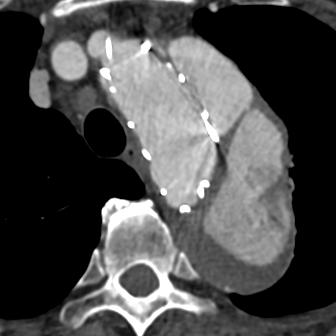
Axial CT angiogram image of the upper chest.
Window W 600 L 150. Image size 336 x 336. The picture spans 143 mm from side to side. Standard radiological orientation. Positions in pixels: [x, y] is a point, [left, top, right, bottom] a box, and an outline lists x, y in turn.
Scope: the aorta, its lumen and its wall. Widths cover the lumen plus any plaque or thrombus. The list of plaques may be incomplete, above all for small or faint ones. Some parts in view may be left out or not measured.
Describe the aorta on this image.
Aortic arch: outline [98, 30, 118, 40, 151, 40, 160, 46, 182, 37, 204, 41, 236, 68, 282, 123, 287, 139, 282, 166, 293, 232, 288, 264, 272, 283, 234, 290, 214, 283, 193, 265, 171, 232, 157, 196, 151, 155, 102, 86, 101, 62, 88, 53, 88, 40]
- finding: aneurysm with dissection
- size: seen along its length, about 57 mm in width
- true lumen: outline [98, 30, 139, 40, 139, 53, 153, 54, 176, 85, 188, 82, 214, 141, 203, 163, 212, 171, 192, 188, 194, 204, 176, 204, 152, 180, 153, 155, 108, 95, 118, 89, 103, 86, 115, 72, 88, 53]
- false lumen: outline [182, 37, 225, 57, 252, 90, 249, 110, 258, 109, 280, 133, 280, 174, 268, 178, 257, 199, 269, 227, 286, 232, 271, 262, 241, 259, 204, 229, 245, 111, 223, 135, 209, 124, 182, 63, 166, 51]; outline [280, 199, 284, 199, 284, 206, 288, 211, 286, 227, 280, 219, 283, 216, 278, 203]
- non-calcified wall material: [215, 261]; [257, 102]; [276, 191]
A stent is in place; its struts show as bright spots around the lumen.